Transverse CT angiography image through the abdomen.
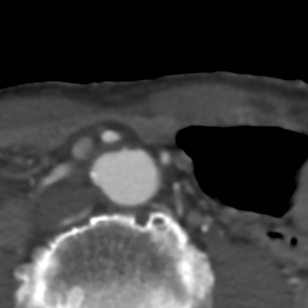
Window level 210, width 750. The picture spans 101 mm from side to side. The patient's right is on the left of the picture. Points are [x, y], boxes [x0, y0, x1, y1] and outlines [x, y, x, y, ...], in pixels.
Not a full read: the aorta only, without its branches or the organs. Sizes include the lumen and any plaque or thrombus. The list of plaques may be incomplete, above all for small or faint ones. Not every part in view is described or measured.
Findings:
Abdominal aorta outline [120, 149, 146, 153, 156, 168, 156, 189, 142, 203, 118, 203, 91, 178, 93, 164, 102, 155, 117, 153]: single lumen, without aneurysm or stenosis, 22 x 18 mm.
Impression:
No aneurysm, dissection or stenosis here.